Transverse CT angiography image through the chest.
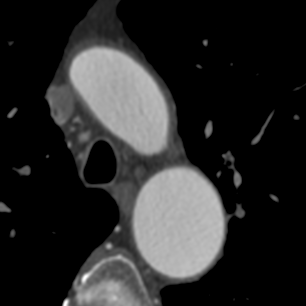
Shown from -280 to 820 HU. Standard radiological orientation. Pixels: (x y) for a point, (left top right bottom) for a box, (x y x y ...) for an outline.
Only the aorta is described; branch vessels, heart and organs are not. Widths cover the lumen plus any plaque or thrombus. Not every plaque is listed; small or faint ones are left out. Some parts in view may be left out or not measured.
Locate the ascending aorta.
(70 50 166 150).
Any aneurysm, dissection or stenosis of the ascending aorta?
No aneurysm, dissection or stenosis.
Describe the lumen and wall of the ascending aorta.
Lumen: about 480 HU.
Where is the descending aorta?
(132 165 221 276).
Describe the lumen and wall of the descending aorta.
Lumen: near 490 HU.
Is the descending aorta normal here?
Aneurysm.